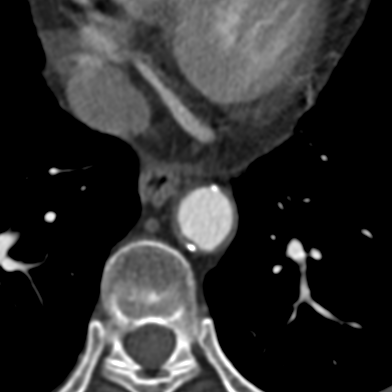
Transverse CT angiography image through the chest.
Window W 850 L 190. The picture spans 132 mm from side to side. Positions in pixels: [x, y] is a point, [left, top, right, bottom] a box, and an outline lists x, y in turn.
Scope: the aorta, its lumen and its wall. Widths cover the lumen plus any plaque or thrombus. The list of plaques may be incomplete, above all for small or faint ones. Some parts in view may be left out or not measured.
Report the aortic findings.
Descending thoracic aorta [170, 182, 236, 252]: not aneurysmal, dissected or narrowed, 24 x 22 mm. Lumen: outline [198, 188, 204, 192, 219, 191, 233, 211, 229, 232, 211, 250, 198, 246, 183, 234, 178, 222, 182, 200], near 430 HU. Calcified plaque: [191, 247], along the right posterior wall; [214, 188], along the anterior wall.